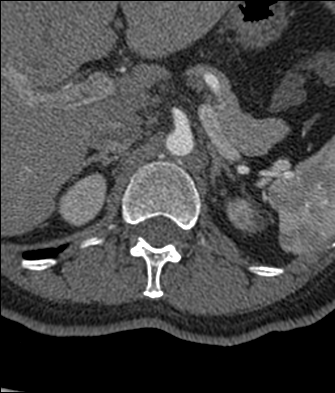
CT angiogram of the aorta, axial slice.
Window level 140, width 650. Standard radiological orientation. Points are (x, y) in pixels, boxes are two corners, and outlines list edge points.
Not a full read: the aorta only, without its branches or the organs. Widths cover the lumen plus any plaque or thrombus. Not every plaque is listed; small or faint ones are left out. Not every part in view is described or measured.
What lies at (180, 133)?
Contrast-filled lumen of the aorta.
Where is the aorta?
(166, 118)-(193, 155).
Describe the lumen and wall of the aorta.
Contrast-filled lumen: about 290 HU.
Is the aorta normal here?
No aneurysm, dissection or stenosis.